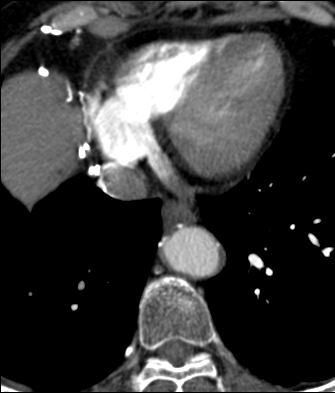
CT angiography of the chest, axial slice.
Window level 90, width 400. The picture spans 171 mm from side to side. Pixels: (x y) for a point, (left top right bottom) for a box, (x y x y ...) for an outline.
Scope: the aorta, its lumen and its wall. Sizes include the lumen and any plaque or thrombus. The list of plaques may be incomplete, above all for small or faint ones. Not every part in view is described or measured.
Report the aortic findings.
Descending aorta (160 225 226 282): single lumen, without aneurysm or stenosis, short axis about 28 mm (oblique cut). Patent lumen: (192 251). Non-calcified plaque or thrombus: (221 252), on the left side, about 10 HU.